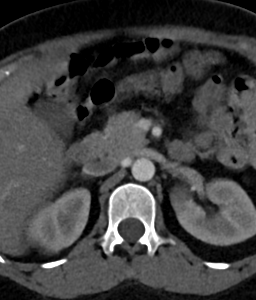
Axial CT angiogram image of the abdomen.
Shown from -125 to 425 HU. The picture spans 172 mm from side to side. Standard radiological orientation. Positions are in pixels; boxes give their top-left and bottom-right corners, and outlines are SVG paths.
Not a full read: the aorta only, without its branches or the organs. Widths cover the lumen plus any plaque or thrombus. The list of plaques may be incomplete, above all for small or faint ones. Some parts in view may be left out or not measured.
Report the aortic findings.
Abdominal aorta x1=132 y1=158 x2=154 y2=180: normal, about 15 mm across.